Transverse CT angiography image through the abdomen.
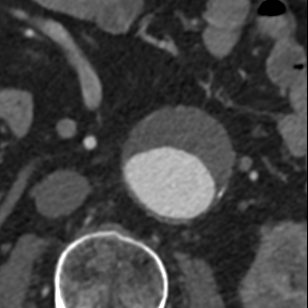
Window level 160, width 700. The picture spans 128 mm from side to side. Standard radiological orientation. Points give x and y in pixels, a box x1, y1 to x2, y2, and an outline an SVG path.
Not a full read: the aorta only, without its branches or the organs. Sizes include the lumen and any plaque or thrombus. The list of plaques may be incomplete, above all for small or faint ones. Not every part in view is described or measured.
Aorta:
Abdominal aorta x1=124 y1=105 x2=233 y2=217: aneurysmal, diameter about 46 mm. Lumen: outline M163 147L194 155L204 165L213 181V195L209 204L193 216H165L156 212L137 196L127 181L126 165L132 157Z, on the posterior side. Non-calcified wall material: (x=190, y=132), on the anterior side, near 40 HU.
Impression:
Aneurysm of the abdominal aorta. Non-calcified plaque or thrombus.